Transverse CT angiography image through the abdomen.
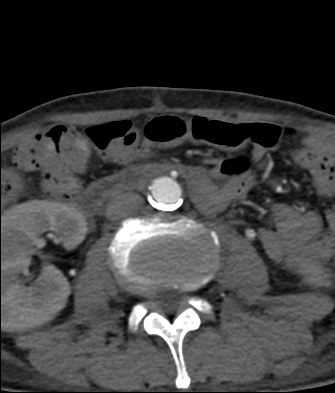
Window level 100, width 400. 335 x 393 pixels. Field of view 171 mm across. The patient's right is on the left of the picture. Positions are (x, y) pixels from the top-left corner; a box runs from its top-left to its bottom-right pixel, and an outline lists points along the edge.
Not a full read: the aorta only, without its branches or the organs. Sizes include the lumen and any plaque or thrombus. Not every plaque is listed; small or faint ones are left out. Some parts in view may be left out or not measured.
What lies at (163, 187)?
Contrast-filled lumen of the abdominal aorta.
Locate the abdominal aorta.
Outline (160, 178) (170, 178) (180, 189) (181, 203) (173, 210) (160, 210) (149, 200) (149, 186).
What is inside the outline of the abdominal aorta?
Contrast-filled lumen: (163, 187). Wall calcification: (172, 207), along the posterior wall.
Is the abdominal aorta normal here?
No aneurysm, dissection or stenosis.
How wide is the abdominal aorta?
Diameter about 17 mm.